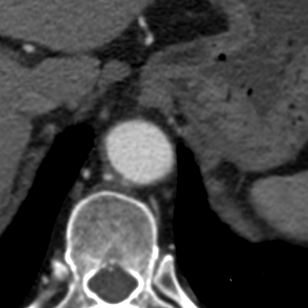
Axial CT angiography image of the aorta.
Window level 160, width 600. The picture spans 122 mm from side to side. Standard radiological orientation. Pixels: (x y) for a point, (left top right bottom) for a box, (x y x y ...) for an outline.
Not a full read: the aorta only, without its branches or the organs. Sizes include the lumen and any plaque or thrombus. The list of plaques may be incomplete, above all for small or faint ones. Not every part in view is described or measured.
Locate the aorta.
(101 119 171 184).
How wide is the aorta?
About 27 mm across.
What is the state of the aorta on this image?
No aneurysm, dissection or stenosis.
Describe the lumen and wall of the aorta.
Patent lumen: about 310 HU. Non-calcified plaque or thrombus: outline (102 139 105 140 110 164 131 184 116 181 104 169 101 162), along the right posterior wall, near 60 HU.